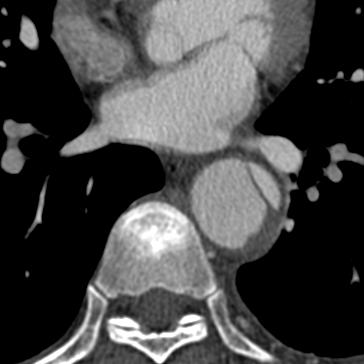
CT angiography of the chest, axial slice.
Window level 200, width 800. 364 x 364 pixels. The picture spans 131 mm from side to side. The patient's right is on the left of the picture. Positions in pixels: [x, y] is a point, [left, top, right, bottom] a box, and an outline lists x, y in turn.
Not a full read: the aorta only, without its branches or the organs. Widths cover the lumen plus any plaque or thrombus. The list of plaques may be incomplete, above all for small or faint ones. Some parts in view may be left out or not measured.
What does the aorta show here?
Descending aorta outline [227, 159, 258, 165, 270, 175, 279, 192, 279, 203, 264, 212, 258, 227, 239, 246, 226, 246, 212, 239, 202, 229, 192, 210, 192, 190, 196, 180, 213, 163]: dissection, measuring 32 by 28 mm. True lumen: outline [251, 163, 270, 175, 279, 192, 277, 205, 272, 205, 256, 183, 249, 166], along the left anterior wall, about 330 HU. False lumen: [226, 203], near 280 HU.